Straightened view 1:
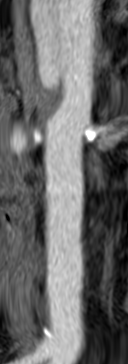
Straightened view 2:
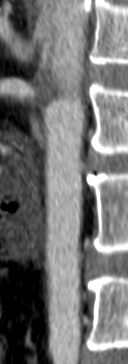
Straightened (curved planar) CT angiography reformats of the aorta in two planes at right angles.
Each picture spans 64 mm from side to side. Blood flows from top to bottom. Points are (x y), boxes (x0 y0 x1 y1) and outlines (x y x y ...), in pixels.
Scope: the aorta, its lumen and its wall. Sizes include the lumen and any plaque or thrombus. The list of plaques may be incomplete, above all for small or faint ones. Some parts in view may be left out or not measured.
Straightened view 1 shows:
Aorta from the diaphragm to the abdominal part outline (31 0 91 0 92 52 89 70 91 74 89 75 88 120 92 129 98 131 94 137 82 136 79 145 55 146 54 144 49 146 44 139 48 128 43 126 38 105 41 95 37 90 41 80 40 56): dissected, with a true and a false lumen, up to about 28 mm wide on this picture. True lumen: outline (63 0 91 0 90 128 82 131 78 145 49 146 48 122 65 96 65 80 56 66 63 61 58 58 61 52 55 50 61 45 55 38 70 28 52 23 64 8), about 190 HU. False lumen: outline (31 0 61 0 60 7 54 8 58 17 50 18 49 23 67 28 53 35 57 46 51 50 64 80 64 96 46 127 38 105 40 39), about 150 HU. Wall calcification: (91 136).
Abdominal aorta outline (47 145 79 146 79 344 77 358 71 363 47 363 49 357 34 355 47 339 45 331 53 325 48 289): no aneurysm, dissection or stenosis, up to about 17 mm wide on this picture. Wall calcification: (46 332).
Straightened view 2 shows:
Aorta from the diaphragm to the abdominal part outline (36 0 93 0 87 6 93 15 86 19 83 50 90 102 83 112 79 151 48 139 43 101 33 96 41 82 39 64 45 45 36 36 42 17 35 8): dissection, with two lumens, up to about 24 mm wide on this picture. True lumen: (64 121); (70 45). False lumen: (52 88); (81 91). Wall calcification: (87 1).
Abdominal aorta outline (48 140 59 145 63 144 67 149 75 150 79 154 78 167 81 178 76 248 80 257 77 262 79 269 77 285 79 341 76 363 52 363 54 360 49 345 52 294 50 291 51 277 46 266 49 240): single lumen, without aneurysm or stenosis, up to about 16 mm wide on this picture.
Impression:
Dissection of the aorta. Calcified plaque.